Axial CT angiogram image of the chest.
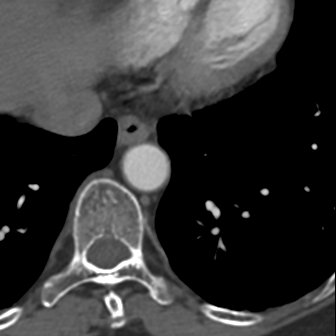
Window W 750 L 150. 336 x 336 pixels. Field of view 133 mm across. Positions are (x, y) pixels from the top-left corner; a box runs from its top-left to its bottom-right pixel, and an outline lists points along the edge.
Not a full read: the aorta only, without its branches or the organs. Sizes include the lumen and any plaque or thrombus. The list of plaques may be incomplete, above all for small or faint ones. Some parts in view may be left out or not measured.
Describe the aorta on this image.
Descending aorta outline (138, 145) (155, 146) (166, 157) (167, 176) (157, 188) (135, 188) (124, 175) (123, 158) (130, 148): no aneurysm, dissection or stenosis, about 18 mm across.